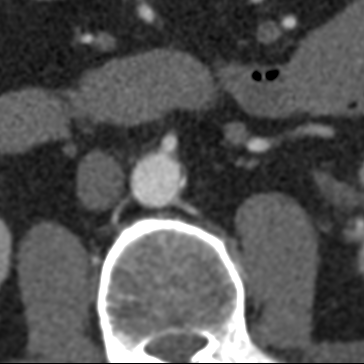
Axial CT angiography image of the abdomen.
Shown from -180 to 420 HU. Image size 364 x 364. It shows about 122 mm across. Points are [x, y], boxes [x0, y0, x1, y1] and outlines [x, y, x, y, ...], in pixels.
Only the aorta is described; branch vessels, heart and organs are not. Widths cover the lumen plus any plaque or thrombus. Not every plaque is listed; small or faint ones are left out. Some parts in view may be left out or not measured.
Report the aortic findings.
Abdominal aorta: [132, 153, 183, 205]
- finding: single lumen, without aneurysm or stenosis
- size: about 18 mm across